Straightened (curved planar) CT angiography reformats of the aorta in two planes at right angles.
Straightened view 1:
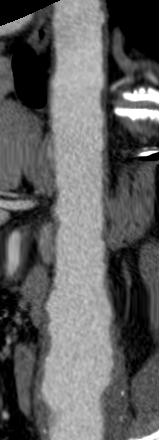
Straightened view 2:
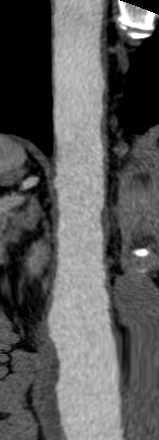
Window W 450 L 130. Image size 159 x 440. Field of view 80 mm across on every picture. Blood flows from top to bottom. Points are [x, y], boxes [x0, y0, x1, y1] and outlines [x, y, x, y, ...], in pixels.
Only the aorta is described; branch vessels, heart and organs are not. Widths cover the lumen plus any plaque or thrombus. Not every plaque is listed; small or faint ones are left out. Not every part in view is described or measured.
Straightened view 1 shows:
Aorta from the descending thoracic part to the abdominal part [50, 0, 108, 295]: single lumen, without aneurysm or stenosis, greatest width here about 28 mm. Non-calcified wall material: [103, 7]; [103, 103]; outline [103, 147, 106, 148, 105, 166, 102, 165, 101, 150].
Abdominal aorta [32, 273, 129, 439]: aneurysmal, greatest width here about 44 mm. Contrast-filled lumen: [80, 348], near 210 HU. Non-calcified wall material: [39, 404]; [46, 350]; [112, 403].
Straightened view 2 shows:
Aorta from the descending thoracic part to the abdominal part [50, 0, 108, 301]: not aneurysmal, dissected or narrowed, up to about 28 mm wide on this picture. Non-calcified wall material: [103, 54]; [104, 142].
Abdominal aorta [33, 274, 124, 439]: aneurysmal dilatation, greatest width here about 43 mm. Contrast-filled lumen: [85, 352]. Non-calcified wall material: [46, 399]; [120, 362].
IMPRESSION
Aneurysm of the abdominal aorta. Non-calcified plaque or thrombus.